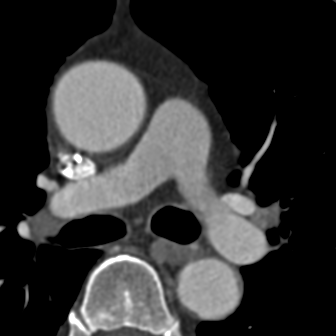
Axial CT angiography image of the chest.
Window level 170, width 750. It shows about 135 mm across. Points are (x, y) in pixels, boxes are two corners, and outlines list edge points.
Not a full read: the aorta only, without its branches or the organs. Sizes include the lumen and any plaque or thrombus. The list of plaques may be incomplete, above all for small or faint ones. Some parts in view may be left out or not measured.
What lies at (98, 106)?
Patent lumen of the ascending aorta.
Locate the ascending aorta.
(54, 63)-(144, 150).
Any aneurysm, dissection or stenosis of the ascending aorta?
Slightly wide (borderline), with no dissection or stenosis.
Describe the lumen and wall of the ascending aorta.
Patent lumen: about 270 HU.
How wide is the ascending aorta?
36 x 35 mm.
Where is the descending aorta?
(180, 260)-(237, 318).
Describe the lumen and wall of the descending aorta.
Patent lumen: about 270 HU.
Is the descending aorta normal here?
Single lumen, without aneurysm or stenosis.
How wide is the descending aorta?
25 x 23 mm.